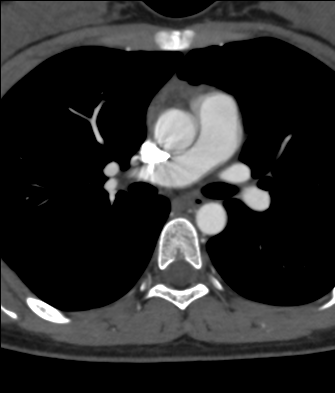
Axial CT angiography image of the chest.
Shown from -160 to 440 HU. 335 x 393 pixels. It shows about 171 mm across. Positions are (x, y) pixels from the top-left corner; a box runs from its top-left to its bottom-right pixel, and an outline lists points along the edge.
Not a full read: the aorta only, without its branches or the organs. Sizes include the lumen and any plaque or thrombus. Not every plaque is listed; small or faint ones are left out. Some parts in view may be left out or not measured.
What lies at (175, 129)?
Patent lumen of the ascending aorta.
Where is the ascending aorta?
(155, 110)-(194, 150).
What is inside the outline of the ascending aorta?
Patent lumen: near 310 HU.
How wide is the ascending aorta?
21 x 20 mm.
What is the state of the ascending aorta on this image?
Single lumen, without aneurysm or stenosis.
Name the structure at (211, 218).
Patent lumen of the descending thoracic aorta.
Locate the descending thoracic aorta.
(198, 204)-(224, 232).
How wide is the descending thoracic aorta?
Measuring 16 by 14 mm.
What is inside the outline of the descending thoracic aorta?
Patent lumen: about 320 HU.
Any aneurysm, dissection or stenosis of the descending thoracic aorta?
No aneurysm, dissection or stenosis.